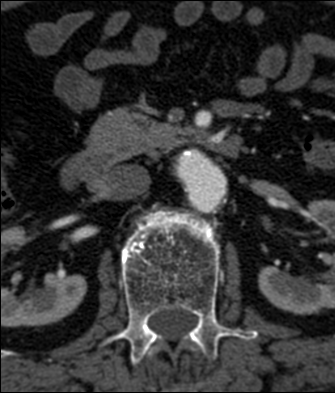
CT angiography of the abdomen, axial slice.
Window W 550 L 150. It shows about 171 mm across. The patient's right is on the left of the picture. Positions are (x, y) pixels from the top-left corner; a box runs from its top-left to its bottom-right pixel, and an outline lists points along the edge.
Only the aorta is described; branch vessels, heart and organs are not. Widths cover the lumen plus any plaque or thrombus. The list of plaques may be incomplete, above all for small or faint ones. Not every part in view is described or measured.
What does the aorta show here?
[{"segment": "abdominal aorta", "location": "(178, 149)-(226, 213)", "finding": "no aneurysm, dissection or stenosis", "size": "cut lengthwise, about 20 mm wide", "calcified plaque": "(188, 153)"}]